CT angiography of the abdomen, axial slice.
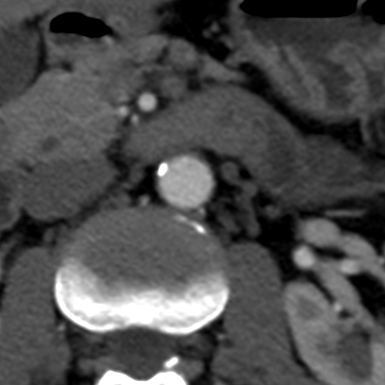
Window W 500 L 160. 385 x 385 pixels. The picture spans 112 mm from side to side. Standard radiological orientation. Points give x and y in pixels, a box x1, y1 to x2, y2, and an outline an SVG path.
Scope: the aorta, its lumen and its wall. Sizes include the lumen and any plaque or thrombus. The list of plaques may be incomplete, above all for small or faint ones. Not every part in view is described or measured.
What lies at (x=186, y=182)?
Patent lumen of the abdominal aorta.
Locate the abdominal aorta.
x1=157 y1=155 x2=209 y2=204.
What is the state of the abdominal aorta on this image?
Not aneurysmal, dissected or narrowed.
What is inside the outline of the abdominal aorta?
Patent lumen: near 240 HU. Calcified plaque: (x=162, y=169), along the right wall.
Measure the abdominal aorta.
16 x 15 mm.